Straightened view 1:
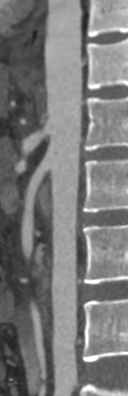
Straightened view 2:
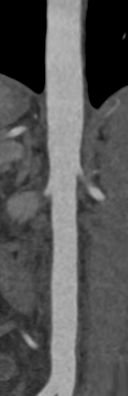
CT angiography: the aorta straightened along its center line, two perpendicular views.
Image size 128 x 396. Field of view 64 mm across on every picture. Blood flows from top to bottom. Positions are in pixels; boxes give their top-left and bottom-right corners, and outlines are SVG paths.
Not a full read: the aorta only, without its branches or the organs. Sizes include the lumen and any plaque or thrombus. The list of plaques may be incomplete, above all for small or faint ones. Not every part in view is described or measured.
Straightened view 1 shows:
Aorta from the descending thoracic part to the abdominal part x1=37 y1=0 x2=82 y2=395: unremarkable, up to about 18 mm wide on this picture.
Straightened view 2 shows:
Aorta from the descending thoracic part to the abdominal part x1=41 y1=0 x2=83 y2=395: normal, greatest width here about 18 mm.
IMPRESSION
Normal aorta here.